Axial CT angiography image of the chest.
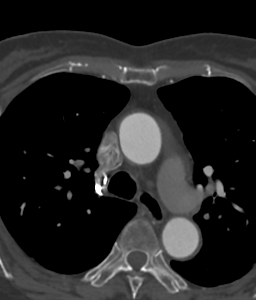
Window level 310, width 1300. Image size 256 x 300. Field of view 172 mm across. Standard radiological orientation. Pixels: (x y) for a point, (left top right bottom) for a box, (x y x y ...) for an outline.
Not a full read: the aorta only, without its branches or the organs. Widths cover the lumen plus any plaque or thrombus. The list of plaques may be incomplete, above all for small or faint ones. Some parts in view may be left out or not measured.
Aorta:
Ascending aorta (119 112 161 164): single lumen, without aneurysm or stenosis, about 32 mm across.
Descending thoracic aorta (162 217 198 257): no aneurysm, dissection or stenosis, measuring 28 by 25 mm.
Conclusion:
No aneurysm, dissection or stenosis here.